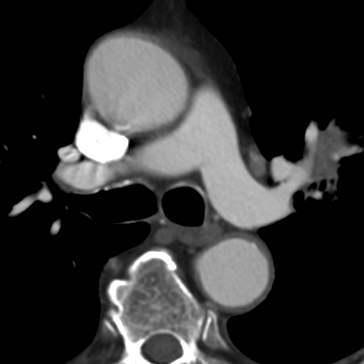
CT angiography of the chest, axial slice.
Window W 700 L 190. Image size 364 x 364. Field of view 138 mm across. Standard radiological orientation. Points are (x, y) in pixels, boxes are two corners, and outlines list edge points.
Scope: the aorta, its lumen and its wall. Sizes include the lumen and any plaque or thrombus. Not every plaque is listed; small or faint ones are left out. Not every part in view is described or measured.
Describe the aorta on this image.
Ascending aorta outline (114, 35) (148, 38) (162, 47) (184, 71) (187, 101) (185, 108) (171, 122) (155, 129) (128, 133) (112, 126) (94, 106) (87, 88) (85, 66) (94, 49) (105, 38): slightly wide (borderline), with no dissection or stenosis, about 35 mm wide, cut at a slant. Patent lumen: about 280 HU.
Descending aorta outline (231, 231) (245, 231) (257, 236) (267, 246) (274, 267) (274, 277) (267, 295) (242, 313) (217, 308) (202, 293) (197, 279) (197, 265) (202, 251) (217, 236): no aneurysm, dissection or stenosis, about 30 mm across. Patent lumen: outline (227, 238) (253, 242) (267, 258) (268, 280) (263, 292) (242, 306) (224, 306) (213, 301) (199, 278) (200, 266) (208, 249). Non-calcified plaque or thrombus: outline (259, 297) (261, 301) (246, 312) (224, 310) (225, 307) (252, 304), on the posterior side; outline (231, 231) (245, 231) (257, 236) (267, 246) (270, 256) (264, 255) (254, 241) (241, 237) (215, 240) (217, 236), on the anterior side.